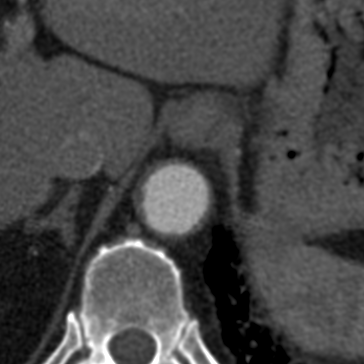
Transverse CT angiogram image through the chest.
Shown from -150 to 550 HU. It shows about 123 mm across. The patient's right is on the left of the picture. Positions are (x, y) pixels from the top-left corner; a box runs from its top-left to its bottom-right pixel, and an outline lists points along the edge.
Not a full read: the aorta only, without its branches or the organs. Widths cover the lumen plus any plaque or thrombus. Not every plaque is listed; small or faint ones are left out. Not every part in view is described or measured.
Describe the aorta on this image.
Descending aorta outline (161, 162) (182, 162) (190, 166) (202, 176) (206, 186) (206, 206) (185, 231) (160, 231) (152, 227) (137, 206) (137, 187) (141, 179): single lumen, without aneurysm or stenosis, about 24 mm across. Non-calcified plaque or thrombus: outline (144, 176) (148, 177) (144, 186) (146, 193) (144, 201) (138, 203) (137, 187), on the right side.